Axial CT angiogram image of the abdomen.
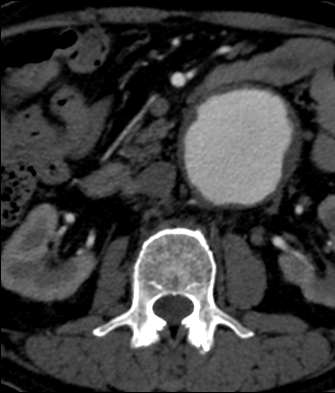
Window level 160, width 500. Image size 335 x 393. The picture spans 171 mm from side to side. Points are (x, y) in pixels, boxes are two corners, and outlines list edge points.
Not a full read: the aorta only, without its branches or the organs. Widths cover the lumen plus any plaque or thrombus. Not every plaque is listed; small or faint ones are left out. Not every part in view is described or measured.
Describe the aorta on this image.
Abdominal aorta: (179, 85)-(300, 203)
- finding: aneurysmal dilatation
- size: diameter about 62 mm
- non-calcified plaque or thrombus: (182, 133), on the right side; outline (221, 88) (224, 88) (225, 91) (204, 99) (195, 108) (192, 119) (189, 118) (191, 106) (199, 97) (211, 90), on the right anterior side; outline (287, 101) (290, 102) (292, 112) (299, 121) (299, 153) (295, 169) (287, 178) (289, 180) (279, 188) (280, 192) (274, 198) (269, 198) (268, 196) (278, 186) (282, 173) (280, 169) (291, 140) (292, 128) (287, 117), on the left side